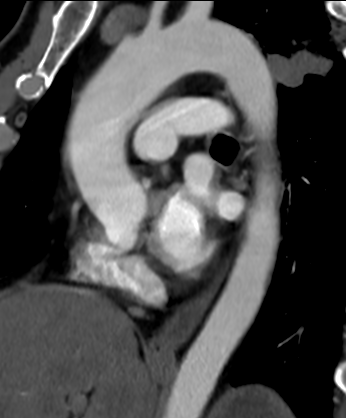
CT angiogram, oblique sagittal view along the aortic arch.
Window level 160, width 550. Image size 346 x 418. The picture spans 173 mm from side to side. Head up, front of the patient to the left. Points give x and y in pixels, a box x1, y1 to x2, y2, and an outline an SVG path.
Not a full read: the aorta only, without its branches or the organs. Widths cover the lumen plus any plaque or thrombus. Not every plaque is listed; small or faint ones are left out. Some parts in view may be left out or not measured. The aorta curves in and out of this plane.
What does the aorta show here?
Aorta from the ascending part to the descending thoracic part: outline M203 18L236 30L264 63L272 95L265 126L275 128L280 176H254L252 143L260 125L230 78L214 69H191L165 84L127 123L122 143L132 179H76L66 143L77 107L123 41L139 38L149 25L167 30Z
- finding: single lumen, without dissection or stenosis; this cut does not show the true width
- size: cut off-center by this plane
- non-calcified plaque or thrombus: (x=264, y=155), about 80 HU
Aorta from the descending thoracic part to the diaphragm: outline M265 183L266 188L270 186L272 249L259 301L217 370L197 416L167 417L179 373L230 286L238 260L249 243L250 223L260 204V196L265 193Z
- finding: not aneurysmal, dissected or narrowed
- size: only partly in this plane